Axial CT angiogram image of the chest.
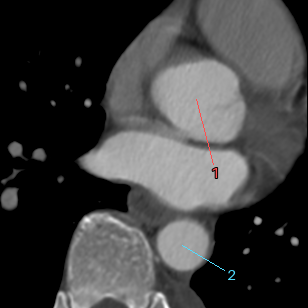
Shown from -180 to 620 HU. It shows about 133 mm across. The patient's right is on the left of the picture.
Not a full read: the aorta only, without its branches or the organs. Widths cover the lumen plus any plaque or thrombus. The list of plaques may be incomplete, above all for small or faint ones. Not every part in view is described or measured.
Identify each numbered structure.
1. Contrast-filled lumen of the proximal ascending aorta.
2. Contrast-filled lumen of the descending thoracic aorta.
No aneurysm, dissection or stenosis here.